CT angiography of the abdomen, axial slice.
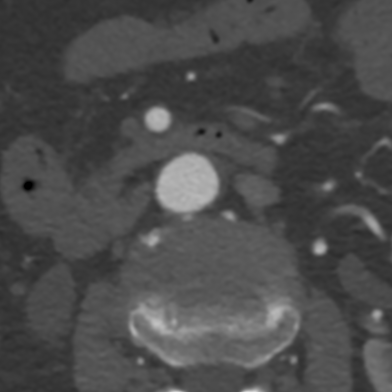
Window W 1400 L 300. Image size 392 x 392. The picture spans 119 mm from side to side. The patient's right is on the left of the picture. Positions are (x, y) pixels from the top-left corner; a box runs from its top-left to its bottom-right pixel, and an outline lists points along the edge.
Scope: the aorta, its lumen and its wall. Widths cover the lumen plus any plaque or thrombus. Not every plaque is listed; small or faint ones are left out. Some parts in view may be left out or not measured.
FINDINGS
Abdominal aorta outline (183, 152) (203, 155) (219, 179) (217, 195) (191, 216) (165, 209) (156, 198) (160, 171): single lumen, without aneurysm or stenosis, diameter about 19 mm.
Summary:
No aneurysm, dissection or stenosis here.